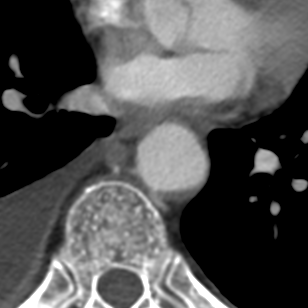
Axial CT angiography image of the chest.
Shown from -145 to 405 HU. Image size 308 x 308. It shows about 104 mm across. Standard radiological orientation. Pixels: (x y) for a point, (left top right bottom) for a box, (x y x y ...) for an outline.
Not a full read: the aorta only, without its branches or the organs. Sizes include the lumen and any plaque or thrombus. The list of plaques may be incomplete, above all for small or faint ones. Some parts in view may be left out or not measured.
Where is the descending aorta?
(137 121 209 197).
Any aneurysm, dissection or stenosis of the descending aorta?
Single lumen, without aneurysm or stenosis.
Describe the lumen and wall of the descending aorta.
Lumen: near 240 HU.
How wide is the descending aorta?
Measuring 26 by 24 mm.